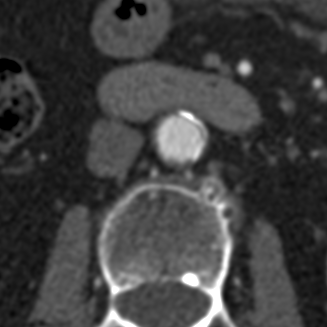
Transverse CT angiogram image through the abdomen.
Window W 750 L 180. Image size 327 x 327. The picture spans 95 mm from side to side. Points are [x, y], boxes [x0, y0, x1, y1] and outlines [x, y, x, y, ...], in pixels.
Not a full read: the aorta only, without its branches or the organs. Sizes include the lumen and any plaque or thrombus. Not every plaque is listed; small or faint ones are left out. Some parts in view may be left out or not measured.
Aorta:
Abdominal aorta [157, 109, 204, 161]: no aneurysm, dissection or stenosis, about 15 mm across. Lumen: outline [167, 118, 187, 122, 198, 131, 201, 145, 192, 149, 185, 161, 174, 161, 169, 149, 159, 149, 157, 130]. Wall calcification: [189, 116], along the left anterior wall.
Summary:
No aneurysm, dissection or stenosis here. Atherosclerosis, with calcified plaque.